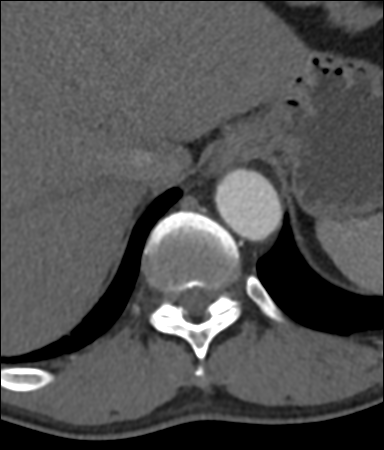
Transverse CT angiography image through the aorta.
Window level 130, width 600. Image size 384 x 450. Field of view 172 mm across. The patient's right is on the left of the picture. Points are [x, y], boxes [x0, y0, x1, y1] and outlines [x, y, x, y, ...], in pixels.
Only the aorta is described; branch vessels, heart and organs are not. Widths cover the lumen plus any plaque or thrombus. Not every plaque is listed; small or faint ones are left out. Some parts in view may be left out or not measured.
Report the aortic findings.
Aorta: outline [234, 171, 258, 174, 275, 192, 279, 204, 278, 222, 260, 239, 243, 236, 234, 230, 218, 208, 218, 187, 225, 177]
- finding: no aneurysm, dissection or stenosis
- size: about 26 mm wide, cut at a slant
- contrast-filled lumen: near 230 HU